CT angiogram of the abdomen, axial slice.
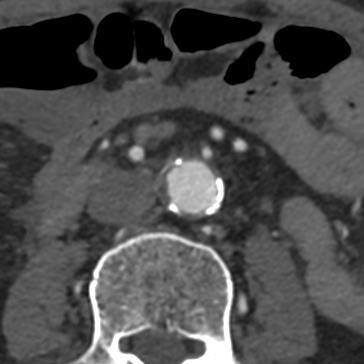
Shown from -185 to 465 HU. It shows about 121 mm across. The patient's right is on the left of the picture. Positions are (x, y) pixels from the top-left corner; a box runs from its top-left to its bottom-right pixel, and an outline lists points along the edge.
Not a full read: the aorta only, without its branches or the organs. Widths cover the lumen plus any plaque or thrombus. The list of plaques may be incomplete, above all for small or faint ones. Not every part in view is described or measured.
Aorta:
Abdominal aorta (158, 154)-(223, 217): not aneurysmal, dissected or narrowed, 23 x 21 mm. Contrast-filled lumen: outline (186, 162) (201, 162) (215, 180) (207, 191) (215, 190) (216, 195) (205, 209) (186, 211) (172, 202) (166, 174), near 280 HU. Non-calcified plaque or thrombus: outline (159, 178) (166, 178) (169, 183) (168, 199) (163, 200) (158, 193), on the right side. Wall calcification: (173, 207), along the right posterior wall; (178, 161), along the right anterior wall; (219, 183), on the left side.
IMPRESSION
No aneurysm, dissection or stenosis here. Atherosclerosis, with calcified and non-calcified wall material.